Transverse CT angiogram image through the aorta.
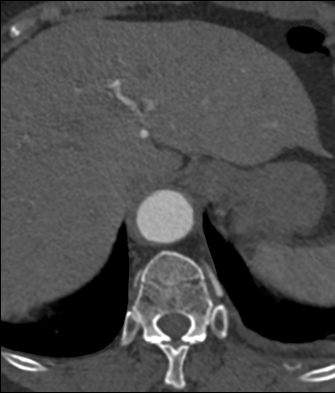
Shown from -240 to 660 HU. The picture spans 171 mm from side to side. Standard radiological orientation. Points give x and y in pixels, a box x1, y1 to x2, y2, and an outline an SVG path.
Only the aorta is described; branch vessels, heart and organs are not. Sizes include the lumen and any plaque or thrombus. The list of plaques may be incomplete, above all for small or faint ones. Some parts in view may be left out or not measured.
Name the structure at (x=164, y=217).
Patent lumen of the aorta.
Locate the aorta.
x1=128 y1=190 x2=193 y2=243.
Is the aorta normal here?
No dissection or stenosis seen; the true width is hard to judge on this cut.
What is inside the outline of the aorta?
Patent lumen: near 360 HU. Non-calcified plaque or thrombus: outline M147 193L149 195L139 205L135 218L140 233L146 239L143 241L131 231L128 224V211L131 204L140 195Z, along the right wall, about 60 HU.
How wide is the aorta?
About 27 mm wide, cut at a slant.